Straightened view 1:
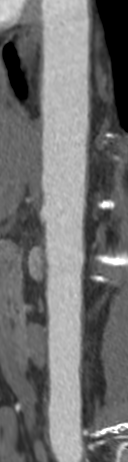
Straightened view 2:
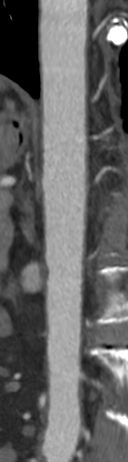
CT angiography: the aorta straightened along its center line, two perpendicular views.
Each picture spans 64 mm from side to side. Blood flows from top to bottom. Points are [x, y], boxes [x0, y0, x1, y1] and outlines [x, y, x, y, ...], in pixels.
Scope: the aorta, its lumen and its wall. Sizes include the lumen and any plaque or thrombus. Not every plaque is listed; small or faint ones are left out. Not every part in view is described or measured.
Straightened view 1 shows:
Aorta from the descending thoracic part to the abdominal part [37, 0, 91, 461]: single lumen, without aneurysm or stenosis, greatest width here about 25 mm. Non-calcified plaque or thrombus: [40, 30]; [41, 52].
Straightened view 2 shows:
Aorta from the descending thoracic part to the abdominal part [37, 0, 92, 461]: not aneurysmal, dissected or narrowed, up to about 25 mm wide on this picture. Non-calcified plaque or thrombus: [86, 48]; [88, 18].
IMPRESSION
No aneurysm, dissection or stenosis here. Atherosclerosis, with non-calcified plaque or thrombus.